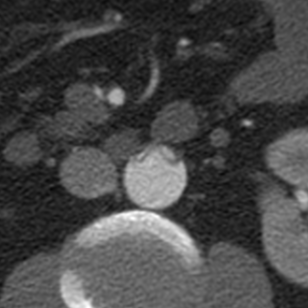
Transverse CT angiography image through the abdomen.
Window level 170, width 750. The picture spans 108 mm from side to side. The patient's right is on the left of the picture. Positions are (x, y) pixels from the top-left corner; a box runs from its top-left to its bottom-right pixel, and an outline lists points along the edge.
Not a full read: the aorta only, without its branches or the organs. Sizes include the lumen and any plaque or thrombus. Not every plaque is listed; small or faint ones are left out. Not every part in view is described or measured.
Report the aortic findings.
[{"segment": "abdominal aorta", "location": "(125, 148)-(185, 208)", "finding": "dissection, with two lumens", "size": "about 22 mm across", "true lumen": "(167, 153), on the left anterior side", "false lumen": "(155, 180), about 300 HU"}]